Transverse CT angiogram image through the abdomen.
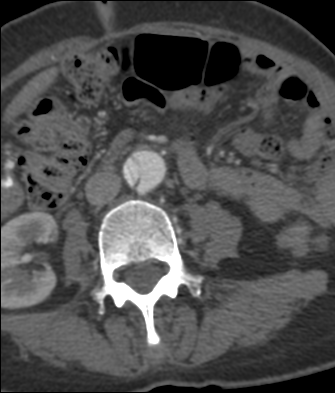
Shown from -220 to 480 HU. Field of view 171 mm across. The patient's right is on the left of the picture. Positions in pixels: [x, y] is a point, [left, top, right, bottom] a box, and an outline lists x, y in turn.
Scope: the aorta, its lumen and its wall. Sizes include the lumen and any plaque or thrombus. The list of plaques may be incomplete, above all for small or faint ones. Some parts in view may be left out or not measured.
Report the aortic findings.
Abdominal aorta [123, 151, 164, 192]: dissected, with a true and a false lumen, diameter about 21 mm. True lumen: [130, 171], along the right wall. False lumen: [151, 168], along the left wall, near 260 HU.